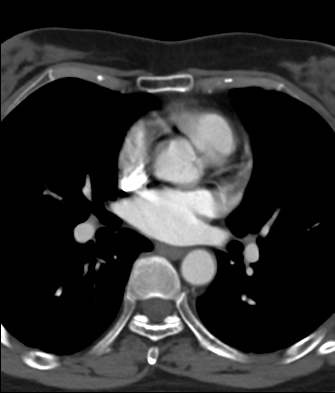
Transverse CT angiogram image through the chest.
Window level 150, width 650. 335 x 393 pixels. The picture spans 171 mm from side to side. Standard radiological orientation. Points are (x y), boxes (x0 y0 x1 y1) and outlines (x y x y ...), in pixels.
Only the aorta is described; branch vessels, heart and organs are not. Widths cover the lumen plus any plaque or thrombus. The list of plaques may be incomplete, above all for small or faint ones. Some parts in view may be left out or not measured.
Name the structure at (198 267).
Patent lumen of the descending thoracic aorta.
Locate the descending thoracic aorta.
(181 249 216 285).
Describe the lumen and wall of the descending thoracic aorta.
Patent lumen: about 290 HU.
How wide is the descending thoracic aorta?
20 x 18 mm.
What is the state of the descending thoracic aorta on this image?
Not aneurysmal, dissected or narrowed.